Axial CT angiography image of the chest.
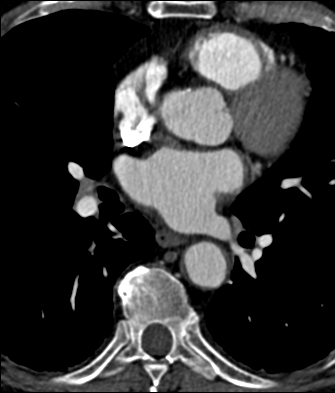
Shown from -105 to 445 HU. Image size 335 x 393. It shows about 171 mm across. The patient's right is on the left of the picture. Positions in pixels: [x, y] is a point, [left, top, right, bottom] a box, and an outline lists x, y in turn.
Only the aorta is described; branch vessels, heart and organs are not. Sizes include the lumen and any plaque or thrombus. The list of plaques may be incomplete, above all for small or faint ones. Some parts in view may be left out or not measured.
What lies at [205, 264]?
Lumen of the descending aorta.
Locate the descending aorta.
[185, 242, 226, 286].
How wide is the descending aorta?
25 x 21 mm.
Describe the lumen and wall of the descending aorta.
Lumen: near 250 HU.
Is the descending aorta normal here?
No aneurysm, dissection or stenosis.